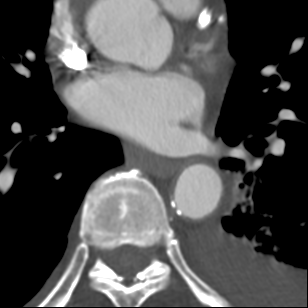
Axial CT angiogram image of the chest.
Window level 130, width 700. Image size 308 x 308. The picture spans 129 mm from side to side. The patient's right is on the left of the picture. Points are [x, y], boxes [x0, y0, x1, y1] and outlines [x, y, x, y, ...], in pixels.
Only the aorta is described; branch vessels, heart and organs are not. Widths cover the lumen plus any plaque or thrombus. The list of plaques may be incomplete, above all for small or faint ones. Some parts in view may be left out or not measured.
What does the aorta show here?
Descending thoracic aorta [167, 164, 220, 217]: no aneurysm, dissection or stenosis, diameter about 23 mm. Contrast-filled lumen: about 280 HU. Non-calcified wall material: [172, 184], on the right side, near 40 HU. Calcified plaque: [179, 212], on the right posterior side.